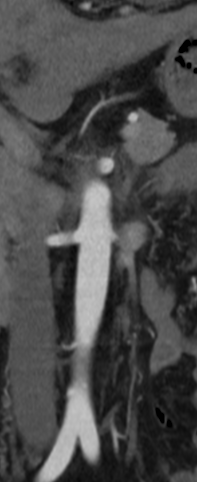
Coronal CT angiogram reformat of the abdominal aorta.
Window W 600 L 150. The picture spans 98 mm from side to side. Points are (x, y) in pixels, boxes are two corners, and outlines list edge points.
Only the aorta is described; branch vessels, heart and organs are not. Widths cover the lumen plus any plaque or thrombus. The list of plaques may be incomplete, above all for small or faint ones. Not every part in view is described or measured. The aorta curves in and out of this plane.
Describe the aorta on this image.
Abdominal aorta: (74, 183)-(113, 347)
- finding: normal
- size: greatest width here about 16 mm
Abdominal aorta: (61, 387)-(95, 434)
- finding: normal
- size: up to about 12 mm wide on this picture